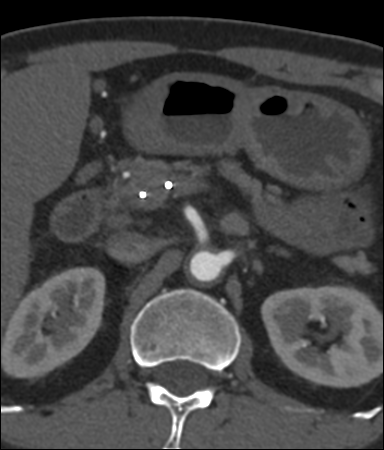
Axial CT angiogram image of the abdomen.
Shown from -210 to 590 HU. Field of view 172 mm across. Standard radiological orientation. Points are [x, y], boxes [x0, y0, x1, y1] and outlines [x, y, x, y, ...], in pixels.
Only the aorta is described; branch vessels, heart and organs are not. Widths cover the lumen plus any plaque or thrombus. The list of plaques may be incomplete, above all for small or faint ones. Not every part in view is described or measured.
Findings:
Abdominal aorta [189, 251, 225, 281]: no aneurysm, dissection or stenosis, measuring 17 by 14 mm.
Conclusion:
No aneurysm, dissection or stenosis here.